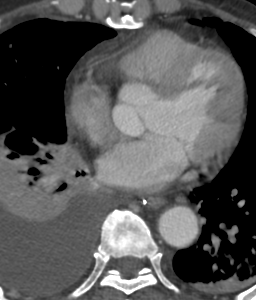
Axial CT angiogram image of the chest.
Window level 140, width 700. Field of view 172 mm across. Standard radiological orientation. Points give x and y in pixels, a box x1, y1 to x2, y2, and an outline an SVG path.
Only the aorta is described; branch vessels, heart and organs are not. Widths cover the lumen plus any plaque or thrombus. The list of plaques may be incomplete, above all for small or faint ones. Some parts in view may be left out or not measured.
Findings:
Descending aorta x1=159 y1=207 x2=197 y2=246: no aneurysm, dissection or stenosis, about 26 mm across.
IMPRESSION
No aneurysm, dissection or stenosis here.